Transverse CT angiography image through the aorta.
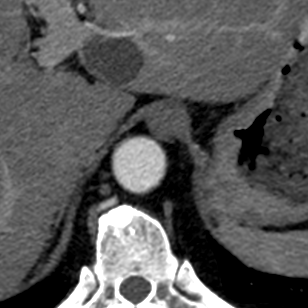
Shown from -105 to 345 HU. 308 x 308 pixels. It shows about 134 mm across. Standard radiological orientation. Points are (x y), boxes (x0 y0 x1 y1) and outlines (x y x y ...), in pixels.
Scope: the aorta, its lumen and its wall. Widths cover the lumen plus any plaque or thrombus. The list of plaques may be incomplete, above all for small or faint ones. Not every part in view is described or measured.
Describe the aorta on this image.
Aorta: outline (134 138 154 141 163 154 162 175 146 190 134 191 124 186 113 167 115 152)
- finding: single lumen, without aneurysm or stenosis
- size: 23 x 22 mm